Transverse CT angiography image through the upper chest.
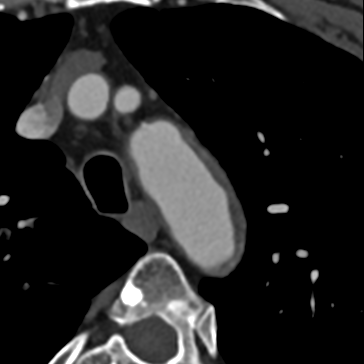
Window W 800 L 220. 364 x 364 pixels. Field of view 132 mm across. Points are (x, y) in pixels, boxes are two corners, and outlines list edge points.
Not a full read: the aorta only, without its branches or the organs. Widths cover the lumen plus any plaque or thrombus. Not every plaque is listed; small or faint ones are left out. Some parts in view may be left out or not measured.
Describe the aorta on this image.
Aortic arch: outline (167, 127) (178, 132) (181, 141) (202, 163) (226, 198) (231, 252) (214, 264) (198, 262) (177, 239) (162, 207) (145, 187) (138, 161) (132, 154) (132, 145) (137, 140)
- finding: no aneurysm, dissection or stenosis
- size: cut lengthwise, about 22 mm wide
- patent lumen: near 290 HU